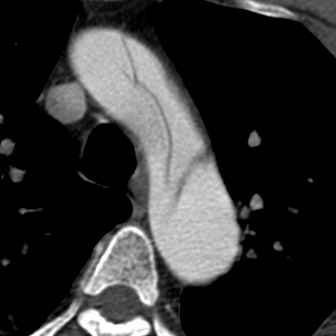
Transverse CT angiography image through the upper chest.
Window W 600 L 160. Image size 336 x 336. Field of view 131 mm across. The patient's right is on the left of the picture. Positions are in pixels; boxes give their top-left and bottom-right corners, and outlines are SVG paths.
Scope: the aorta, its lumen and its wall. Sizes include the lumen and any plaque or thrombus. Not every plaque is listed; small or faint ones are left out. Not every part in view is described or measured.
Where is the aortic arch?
Outline M94 28L117 30L142 44L156 57L166 79L187 108L204 144V152L216 168L230 198L238 238L235 257L223 272L212 278L186 281L167 264L155 245L148 212L150 174L141 141L89 92L72 65L74 42L83 32Z.
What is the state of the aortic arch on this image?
Dissection, with two lumens.
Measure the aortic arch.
Cut lengthwise, about 33 mm wide.
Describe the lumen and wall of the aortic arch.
True lumen: outline M126 37L142 44L159 61L166 79L187 108L204 144V150L194 161L192 177L181 188H171L165 182V172L170 167L172 155V139L158 97L134 72Z, about 290 HU. False lumen: (x=196, y=233), near 310 HU.